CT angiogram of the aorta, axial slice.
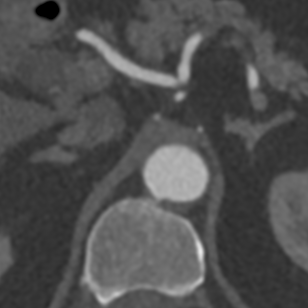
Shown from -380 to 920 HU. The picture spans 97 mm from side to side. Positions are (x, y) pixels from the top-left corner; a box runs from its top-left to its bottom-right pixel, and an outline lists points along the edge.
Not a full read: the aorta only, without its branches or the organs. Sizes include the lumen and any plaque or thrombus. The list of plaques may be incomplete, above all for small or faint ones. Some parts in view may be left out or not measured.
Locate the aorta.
(143, 144)-(208, 202).
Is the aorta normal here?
No aneurysm, dissection or stenosis.
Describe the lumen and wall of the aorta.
Lumen: near 500 HU.
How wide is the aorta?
Diameter about 20 mm.